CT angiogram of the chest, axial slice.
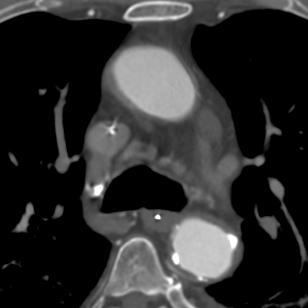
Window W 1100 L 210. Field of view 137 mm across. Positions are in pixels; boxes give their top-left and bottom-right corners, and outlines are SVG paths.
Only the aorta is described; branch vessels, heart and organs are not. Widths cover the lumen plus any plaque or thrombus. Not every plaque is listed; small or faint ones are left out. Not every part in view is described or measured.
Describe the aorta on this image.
[{"segment": "ascending aorta", "location": "x1=105 y1=47 x2=194 y2=119", "finding": "no dissection or stenosis seen; the true width is hard to judge on this cut", "size": "short axis about 30 mm (oblique cut)", "non-calcified wall material": "(x=111, y=82), on the right side, about 90 HU"},
{"segment": "descending thoracic aorta", "location": "x1=168 y1=214 x2=241 y2=282", "finding": "wider than usual", "size": "34 x 30 mm", "lumen": "outline M191 217L208 221L228 232V243L233 247L231 265L220 276L197 277L180 266L179 253L173 247L176 226Z, near 510 HU", "non-calcified wall material": "outline M199 214L212 215L226 221L229 224L228 230L200 219Z, on the anterior side; outline M236 247H241L240 262L228 277L221 279L232 265L233 251Z, on the left posterior side", "calcified plaque": "(x=176, y=260), along the right wall; (x=233, y=240), on the left side"}]